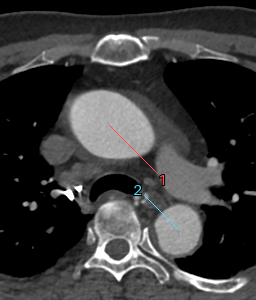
Axial CT angiography image of the chest.
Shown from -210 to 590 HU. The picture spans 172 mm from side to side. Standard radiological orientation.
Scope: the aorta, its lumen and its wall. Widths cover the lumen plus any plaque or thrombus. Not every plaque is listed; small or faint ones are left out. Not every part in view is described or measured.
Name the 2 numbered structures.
1. Contrast-filled lumen of the ascending aorta.
2. Contrast-filled lumen of the descending aorta.
Mild dilatation of the ascending aorta and descending aorta. Atherosclerosis, with non-calcified plaque or thrombus.